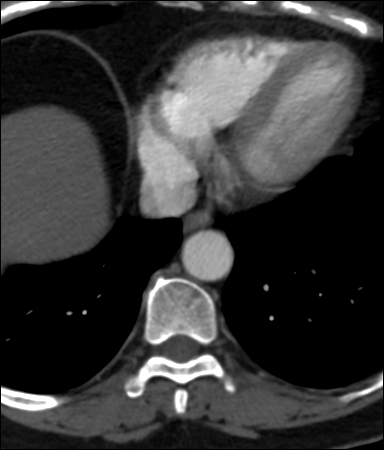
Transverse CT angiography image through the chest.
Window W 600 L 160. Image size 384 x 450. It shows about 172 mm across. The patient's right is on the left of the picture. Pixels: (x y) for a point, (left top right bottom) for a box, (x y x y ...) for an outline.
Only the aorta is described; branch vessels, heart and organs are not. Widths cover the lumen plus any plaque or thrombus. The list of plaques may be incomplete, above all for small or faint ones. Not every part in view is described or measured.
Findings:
Descending thoracic aorta (185 233 230 279): single lumen, without aneurysm or stenosis, measuring 22 by 20 mm.
Conclusion:
No aneurysm, dissection or stenosis here.